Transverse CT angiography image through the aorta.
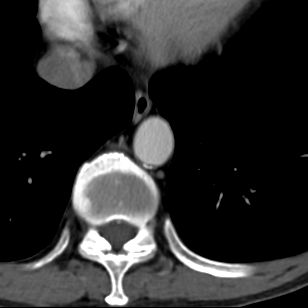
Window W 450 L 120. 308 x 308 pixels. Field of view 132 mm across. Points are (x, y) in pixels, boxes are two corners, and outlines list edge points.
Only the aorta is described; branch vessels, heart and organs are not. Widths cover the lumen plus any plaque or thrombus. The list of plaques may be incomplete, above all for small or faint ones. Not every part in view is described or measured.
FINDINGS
Aorta (134, 118)-(172, 163): not aneurysmal, dissected or narrowed, measuring 20 by 17 mm.
Impression:
No aneurysm, dissection or stenosis here.